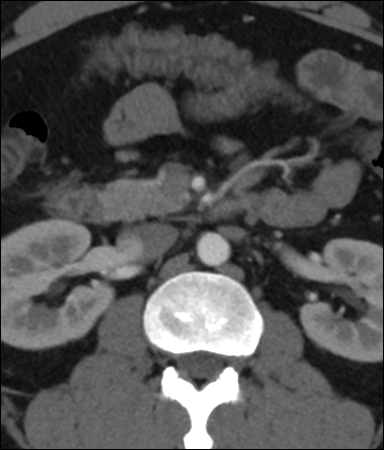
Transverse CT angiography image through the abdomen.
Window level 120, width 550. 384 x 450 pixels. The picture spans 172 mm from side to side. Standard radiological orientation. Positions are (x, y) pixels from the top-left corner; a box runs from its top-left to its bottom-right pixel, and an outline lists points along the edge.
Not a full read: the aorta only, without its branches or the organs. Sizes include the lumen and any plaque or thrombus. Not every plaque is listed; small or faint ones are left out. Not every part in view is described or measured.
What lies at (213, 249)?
Lumen of the abdominal aorta.
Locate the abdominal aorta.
(200, 234)-(227, 263).
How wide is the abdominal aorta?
Measuring 14 by 12 mm.
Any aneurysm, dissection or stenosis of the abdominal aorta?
Normal.
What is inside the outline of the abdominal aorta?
Lumen: near 240 HU.